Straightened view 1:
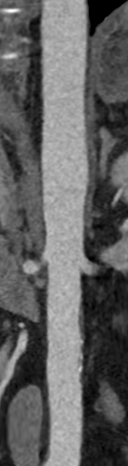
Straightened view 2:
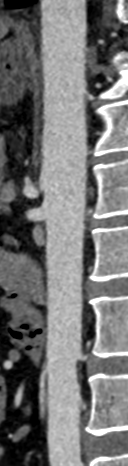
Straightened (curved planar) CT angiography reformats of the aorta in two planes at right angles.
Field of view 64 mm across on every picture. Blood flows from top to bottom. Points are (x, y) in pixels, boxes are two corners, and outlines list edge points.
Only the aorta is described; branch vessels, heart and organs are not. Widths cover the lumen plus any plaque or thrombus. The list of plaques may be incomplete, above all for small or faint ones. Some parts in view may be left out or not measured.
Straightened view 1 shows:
Aorta from the descending thoracic part to the abdominal part (42, 0)-(87, 465): not aneurysmal, dissected or narrowed, up to about 22 mm wide on this picture.
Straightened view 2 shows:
Aorta from the descending thoracic part to the abdominal part (39, 0)-(87, 465): no aneurysm, dissection or stenosis, up to about 22 mm wide on this picture.
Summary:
No aneurysm, dissection or stenosis here.